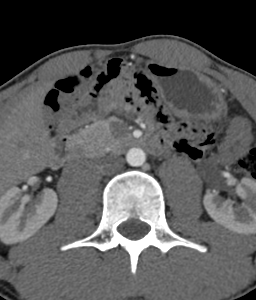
Transverse CT angiography image through the abdomen.
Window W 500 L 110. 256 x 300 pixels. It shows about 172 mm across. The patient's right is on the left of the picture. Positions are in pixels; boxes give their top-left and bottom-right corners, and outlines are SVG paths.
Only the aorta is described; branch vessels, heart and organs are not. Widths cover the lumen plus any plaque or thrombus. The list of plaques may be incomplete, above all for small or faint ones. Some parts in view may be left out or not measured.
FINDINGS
Abdominal aorta x1=127 y1=149 x2=144 y2=165: unremarkable, diameter about 12 mm. Lumen: near 250 HU.
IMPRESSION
Normal aorta here.